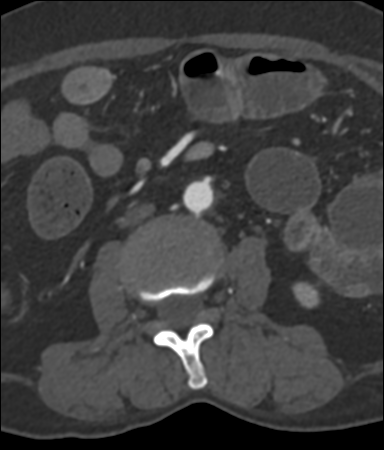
Transverse CT angiography image through the abdomen.
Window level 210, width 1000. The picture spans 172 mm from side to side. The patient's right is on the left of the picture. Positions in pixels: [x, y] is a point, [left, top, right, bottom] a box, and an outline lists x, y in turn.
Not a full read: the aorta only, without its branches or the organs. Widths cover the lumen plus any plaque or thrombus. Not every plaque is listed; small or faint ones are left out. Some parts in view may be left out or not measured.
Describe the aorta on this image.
Abdominal aorta outline [195, 182, 205, 182, 212, 191, 212, 200, 200, 212, 194, 212, 185, 203, 186, 189]: normal, diameter about 13 mm. Contrast-filled lumen: near 460 HU.